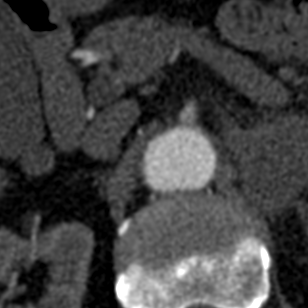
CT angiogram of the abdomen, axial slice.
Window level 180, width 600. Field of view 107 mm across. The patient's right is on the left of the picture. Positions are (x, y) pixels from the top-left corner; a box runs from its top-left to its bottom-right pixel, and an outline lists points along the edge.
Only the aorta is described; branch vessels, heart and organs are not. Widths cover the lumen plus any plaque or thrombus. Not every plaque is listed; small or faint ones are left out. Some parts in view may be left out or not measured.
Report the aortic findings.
Abdominal aorta: (145, 126)-(215, 191)
- finding: no aneurysm, dissection or stenosis
- size: about 24 mm across